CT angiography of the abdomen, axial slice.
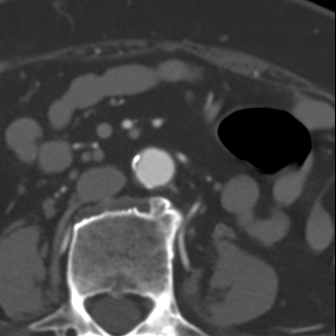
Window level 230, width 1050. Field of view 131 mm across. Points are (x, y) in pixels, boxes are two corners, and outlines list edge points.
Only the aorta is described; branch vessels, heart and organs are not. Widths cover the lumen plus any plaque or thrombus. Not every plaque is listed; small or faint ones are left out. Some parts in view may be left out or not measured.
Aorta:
Abdominal aorta (131, 146)-(173, 188): single lumen, without aneurysm or stenosis, 18 x 17 mm. Patent lumen: (156, 167), about 440 HU. Wall calcification: (136, 158), along the right wall.
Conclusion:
No aneurysm, dissection or stenosis here. Atherosclerosis, with aortic wall calcification.